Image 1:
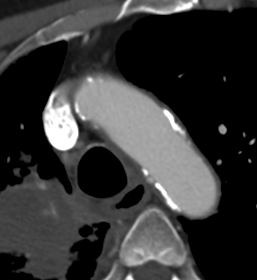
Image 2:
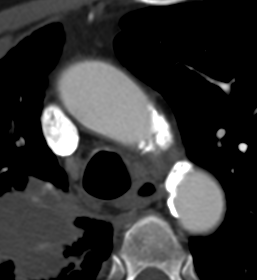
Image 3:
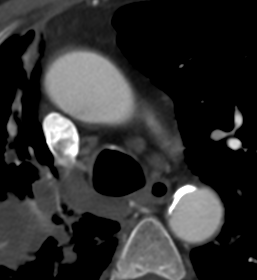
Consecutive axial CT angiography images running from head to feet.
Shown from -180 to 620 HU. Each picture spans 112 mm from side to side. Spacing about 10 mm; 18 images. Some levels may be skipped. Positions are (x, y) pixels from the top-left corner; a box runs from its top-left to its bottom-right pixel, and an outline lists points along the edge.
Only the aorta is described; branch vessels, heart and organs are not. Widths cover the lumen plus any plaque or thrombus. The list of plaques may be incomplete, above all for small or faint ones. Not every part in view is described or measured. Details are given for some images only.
Image 1. Aortic arch outline (88, 75) (120, 81) (173, 115) (184, 130) (188, 145) (215, 182) (215, 202) (203, 215) (188, 215) (171, 208) (142, 173) (142, 167) (102, 127) (75, 112) (75, 92): not aneurysmal, dissected or narrowed, cut lengthwise, about 25 mm wide. Wall calcification: (77, 109); (158, 186); (168, 114).
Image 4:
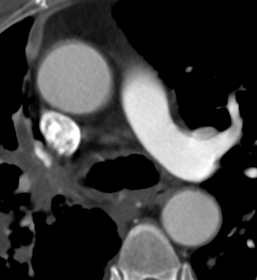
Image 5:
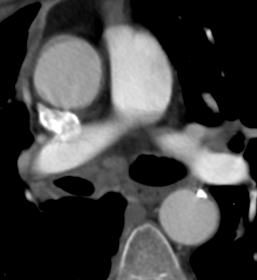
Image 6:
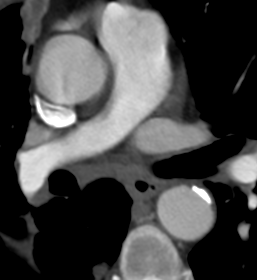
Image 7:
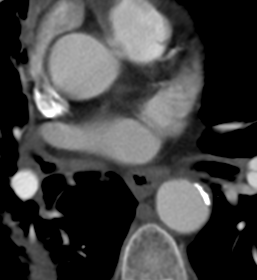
Image 5. Ascending aorta (33, 37)-(100, 108): no aneurysm, dissection or stenosis, about 30 mm across. Descending thoracic aorta (160, 188)-(216, 244): single lumen, without aneurysm or stenosis, about 25 mm across. Wall calcification: (200, 193), on the left anterior side.
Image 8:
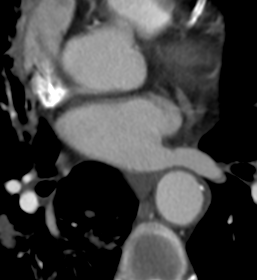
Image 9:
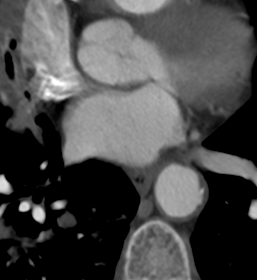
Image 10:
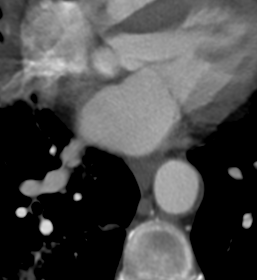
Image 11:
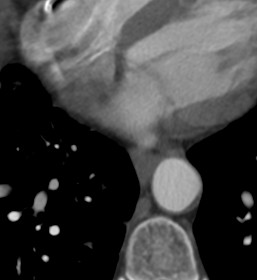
Image 8. Descending thoracic aorta (155, 171)-(207, 224): single lumen, without aneurysm or stenosis, measuring 23 by 23 mm. Wall calcification: (201, 187), along the left wall.
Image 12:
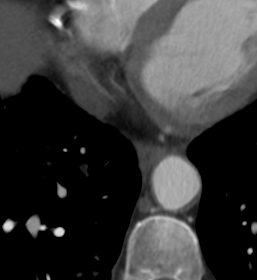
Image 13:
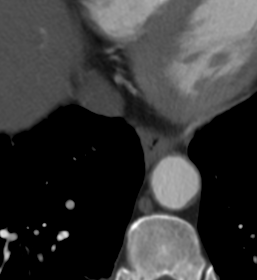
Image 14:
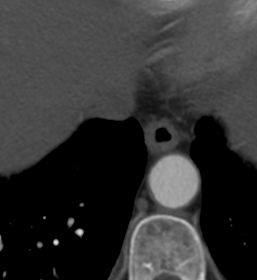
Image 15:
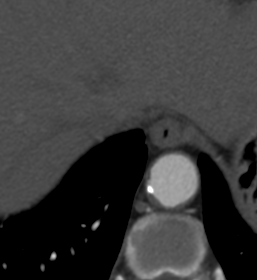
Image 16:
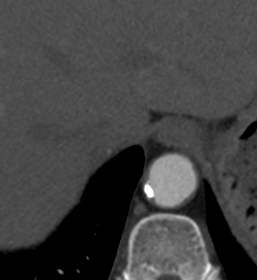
Image 12. Descending thoracic aorta (152, 155)-(199, 210): not aneurysmal, dissected or narrowed, 24 x 20 mm.
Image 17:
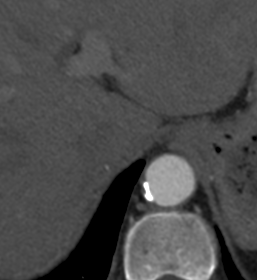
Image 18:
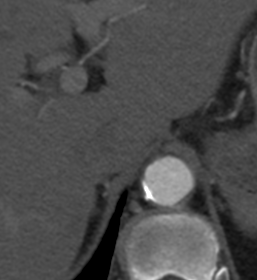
Image 18. Aorta (142, 157)-(193, 205): no aneurysm, dissection or stenosis, diameter about 22 mm. Wall calcification: (149, 195), on the right posterior side.
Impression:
No aneurysm, dissection or stenosis on these images. Atherosclerosis, with aortic wall calcification.